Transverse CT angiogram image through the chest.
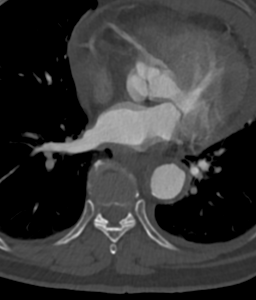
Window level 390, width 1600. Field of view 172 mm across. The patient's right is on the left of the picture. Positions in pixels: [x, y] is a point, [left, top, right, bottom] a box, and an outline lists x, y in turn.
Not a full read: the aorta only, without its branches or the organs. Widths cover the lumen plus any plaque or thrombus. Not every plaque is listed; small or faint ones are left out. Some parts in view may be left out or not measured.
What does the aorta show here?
Descending aorta: [146, 158, 189, 201]
- finding: single lumen, without aneurysm or stenosis
- size: diameter about 30 mm
- contrast-filled lumen: outline [166, 164, 174, 164, 183, 171, 184, 180, 180, 190, 173, 197, 160, 198, 152, 191, 151, 178, 158, 167], about 560 HU
- non-calcified plaque or thrombus: [157, 163], on the anterior side